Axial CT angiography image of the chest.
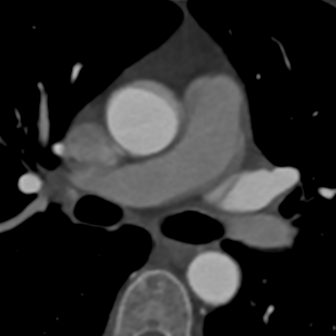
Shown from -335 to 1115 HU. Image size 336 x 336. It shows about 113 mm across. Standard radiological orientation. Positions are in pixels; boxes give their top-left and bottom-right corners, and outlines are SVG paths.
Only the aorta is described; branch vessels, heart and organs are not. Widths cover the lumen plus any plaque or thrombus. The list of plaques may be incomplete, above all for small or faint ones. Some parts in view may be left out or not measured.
Findings:
Ascending aorta x1=106 y1=83 x2=179 y2=154: unremarkable, diameter about 25 mm.
Descending thoracic aorta x1=188 y1=251 x2=239 y2=304: unremarkable, 18 x 16 mm. Patent lumen: about 610 HU.
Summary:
Normal aorta here.